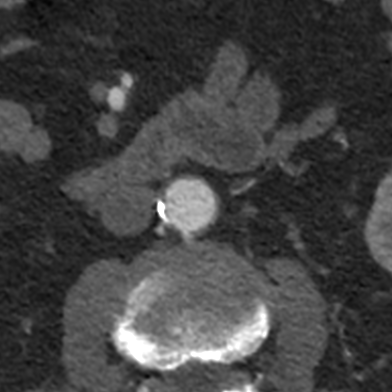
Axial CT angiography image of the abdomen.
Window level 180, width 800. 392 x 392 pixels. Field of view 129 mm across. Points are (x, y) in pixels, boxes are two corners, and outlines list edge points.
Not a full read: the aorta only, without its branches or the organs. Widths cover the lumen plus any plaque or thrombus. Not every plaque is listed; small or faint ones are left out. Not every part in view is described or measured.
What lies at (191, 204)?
Contrast-filled lumen of the abdominal aorta.
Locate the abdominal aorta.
Outline (176, 181) (201, 181) (212, 192) (214, 212) (205, 225) (182, 231) (160, 219) (160, 204).
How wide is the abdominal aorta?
About 18 mm across.
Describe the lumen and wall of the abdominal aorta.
Contrast-filled lumen: near 330 HU. Calcified plaque: (161, 207), along the right wall.
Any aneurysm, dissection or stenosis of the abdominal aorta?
No aneurysm, dissection or stenosis.